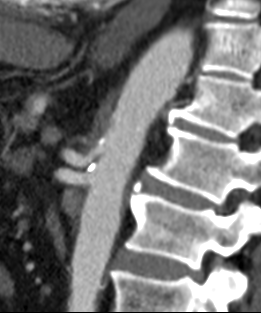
Sagittal CT angiogram reformat of the abdominal aorta.
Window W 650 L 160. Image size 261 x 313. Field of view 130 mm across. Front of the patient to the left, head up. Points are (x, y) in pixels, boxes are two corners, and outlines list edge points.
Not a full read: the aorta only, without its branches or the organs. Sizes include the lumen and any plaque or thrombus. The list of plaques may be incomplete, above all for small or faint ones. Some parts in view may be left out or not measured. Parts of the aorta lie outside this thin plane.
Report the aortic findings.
[{"segment": "aorta from the diaphragm to the abdominal part", "location": "outline (169, 33) (188, 34) (190, 65) (172, 97) (163, 102) (143, 132) (122, 189) (118, 209) (122, 212) (99, 279) (101, 287) (96, 290) (98, 302) (93, 311) (70, 311) (73, 255) (91, 187) (84, 179) (99, 160) (96, 144) (111, 127) (132, 72)", "finding": "not aneurysmal, dissected or narrowed", "size": "greatest width here about 22 mm", "wall calcification": "(92, 167); (101, 141)"}]